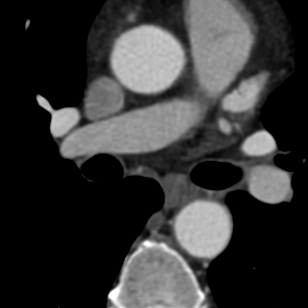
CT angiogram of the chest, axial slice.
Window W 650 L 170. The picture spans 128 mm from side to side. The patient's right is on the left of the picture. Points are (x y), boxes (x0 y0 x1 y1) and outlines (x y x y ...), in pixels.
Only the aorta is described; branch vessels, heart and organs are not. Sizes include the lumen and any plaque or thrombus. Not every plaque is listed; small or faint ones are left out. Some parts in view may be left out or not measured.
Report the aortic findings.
Ascending aorta: (112 26 182 92)
- finding: not aneurysmal, dissected or narrowed
- size: 30 x 28 mm
Descending aorta: (175 201 229 256)
- finding: single lumen, without aneurysm or stenosis
- size: about 23 mm across